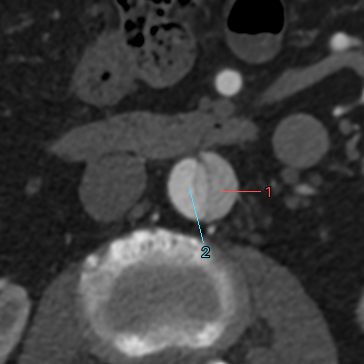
Axial CT angiography image of the abdomen.
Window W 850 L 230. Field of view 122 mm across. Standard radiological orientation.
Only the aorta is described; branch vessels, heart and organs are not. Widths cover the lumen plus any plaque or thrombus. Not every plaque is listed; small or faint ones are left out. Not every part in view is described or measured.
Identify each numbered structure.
1. False lumen of the abdominal aorta.
2. True lumen of the abdominal aorta.
Dissection of the abdominal aorta.